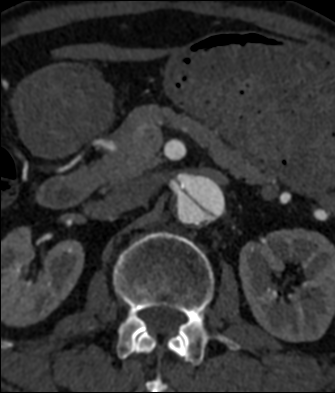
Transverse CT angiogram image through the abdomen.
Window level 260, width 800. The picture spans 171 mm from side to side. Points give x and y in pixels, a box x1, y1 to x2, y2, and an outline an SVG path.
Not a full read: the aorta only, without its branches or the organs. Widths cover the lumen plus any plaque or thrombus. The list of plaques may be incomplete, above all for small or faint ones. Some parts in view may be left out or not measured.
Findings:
Abdominal aorta x1=173 y1=174 x2=223 y2=224: dissection, 28 x 25 mm. True lumen: outline M180 174L191 175L188 186L182 180L176 181L185 194L186 203L207 211L213 216L209 221L198 219L194 223H185L178 218L177 194L173 190V182Z, along the right posterior wall. False lumen: outline M192 176L207 177L219 187L223 197V211L218 216L199 205L197 201L194 202V205L187 203L185 195Z, along the left anterior wall, near 370 HU. Wall calcification: (x=183, y=185), on the right anterior side.
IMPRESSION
Dissection of the abdominal aorta. Calcified plaque.